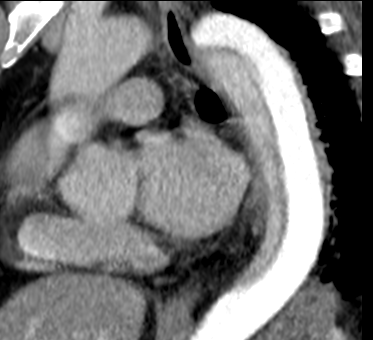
Oblique sagittal (candy-cane) CT angiography reformat of the thoracic aorta.
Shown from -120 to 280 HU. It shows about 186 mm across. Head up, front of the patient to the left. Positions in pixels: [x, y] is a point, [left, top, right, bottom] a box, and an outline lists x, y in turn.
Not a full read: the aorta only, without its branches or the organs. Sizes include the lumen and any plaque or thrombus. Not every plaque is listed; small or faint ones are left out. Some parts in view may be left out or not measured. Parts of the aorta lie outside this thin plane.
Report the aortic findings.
Aorta from the arch to the diaphragm outline [214, 13, 254, 25, 286, 51, 284, 59, 300, 75, 331, 192, 305, 279, 247, 339, 191, 339, 223, 293, 253, 266, 248, 261, 259, 253, 269, 226, 266, 195, 257, 183, 259, 158, 236, 119, 238, 108, 210, 76, 191, 35]: dissection, greatest width here about 34 mm. True lumen: outline [214, 52, 222, 57, 225, 52, 237, 55, 253, 66, 250, 83, 262, 97, 268, 116, 271, 138, 265, 137, 264, 144, 271, 149, 265, 159, 275, 167, 273, 192, 241, 106, 236, 106, 226, 83, 215, 77, 207, 61]; outline [272, 196, 280, 205, 278, 238, 265, 261, 268, 268, 263, 269, 259, 262, 256, 268, 256, 259, 268, 255, 263, 245, 268, 235]. False lumen: outline [214, 13, 254, 25, 289, 63, 322, 185, 324, 224, 314, 262, 294, 293, 247, 339, 191, 339, 219, 298, 269, 268, 288, 221, 282, 153, 273, 110, 256, 89, 256, 66, 243, 61, 235, 46, 196, 46, 192, 38, 194, 26], near 330 HU.